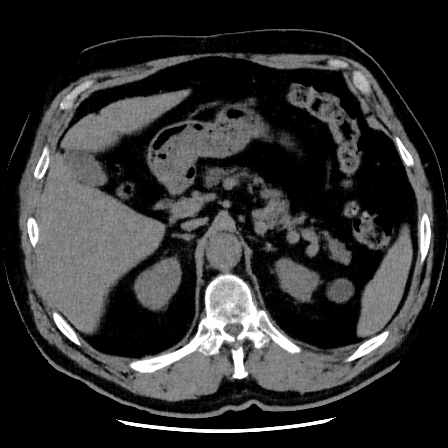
CT of the aorta, axial slice.
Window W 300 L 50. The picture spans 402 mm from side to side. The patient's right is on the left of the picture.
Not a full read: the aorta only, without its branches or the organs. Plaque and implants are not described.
IMPRESSION
No intravenous contrast. Attenuation in the aorta is near 50 HU. No significant aortic disease.